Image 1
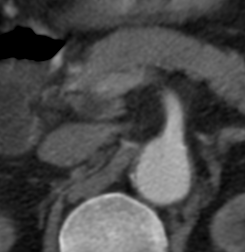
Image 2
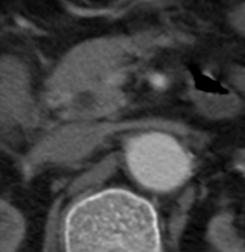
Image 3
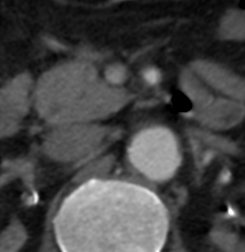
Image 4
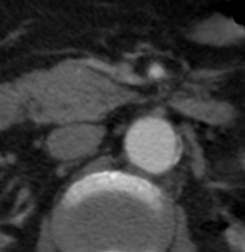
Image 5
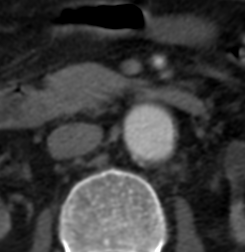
Axial CT angiogram series of the aorta from top to bottom.
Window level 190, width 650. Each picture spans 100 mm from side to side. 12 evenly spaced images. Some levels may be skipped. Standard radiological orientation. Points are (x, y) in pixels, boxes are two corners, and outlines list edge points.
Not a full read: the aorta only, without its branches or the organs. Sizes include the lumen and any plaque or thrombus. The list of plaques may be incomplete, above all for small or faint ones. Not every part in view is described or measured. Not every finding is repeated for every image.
Image 3. Abdominal aorta outline (148, 128) (165, 128) (176, 142) (179, 164) (169, 177) (161, 180) (152, 180) (129, 160) (129, 149) (134, 137): not aneurysmal, dissected or narrowed, diameter about 21 mm.
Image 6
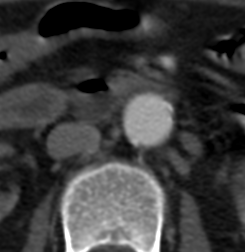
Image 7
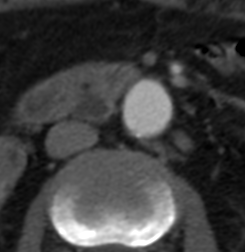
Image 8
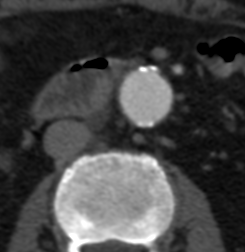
Image 6. Abdominal aorta outline (143, 94) (160, 96) (171, 104) (171, 127) (154, 144) (131, 144) (126, 139) (124, 128) (126, 107) (136, 96): single lumen, without aneurysm or stenosis, diameter about 21 mm.
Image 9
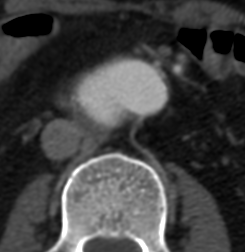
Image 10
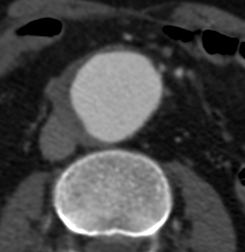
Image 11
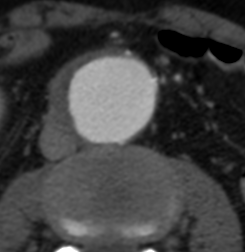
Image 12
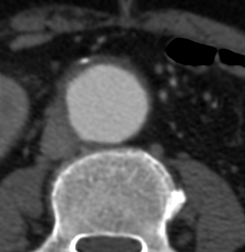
Image 11. Abdominal aorta outline (120, 48) (127, 48) (132, 57) (156, 77) (158, 93) (153, 102) (153, 111) (148, 121) (123, 142) (95, 142) (76, 136) (60, 122) (55, 112) (57, 88) (67, 69) (77, 59) (98, 51) (113, 53): aneurysm, measuring 42 by 38 mm. Non-calcified wall material: (62, 106), on the right side.
IMPRESSION
Aneurysm of the abdominal aorta, seen from images 9 to 12, widest on image 11 (short axis about 38 mm). Calcified and non-calcified wall material.